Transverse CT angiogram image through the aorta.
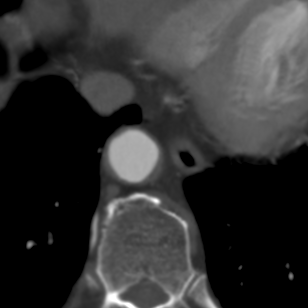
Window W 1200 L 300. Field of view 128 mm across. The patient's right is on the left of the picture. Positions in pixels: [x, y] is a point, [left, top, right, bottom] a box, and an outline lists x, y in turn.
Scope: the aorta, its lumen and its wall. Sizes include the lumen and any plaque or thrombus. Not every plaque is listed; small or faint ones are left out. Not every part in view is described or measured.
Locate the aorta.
[109, 129, 158, 181].
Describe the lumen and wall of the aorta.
Contrast-filled lumen: about 500 HU.
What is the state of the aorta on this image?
Single lumen, without aneurysm or stenosis.
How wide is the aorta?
Measuring 22 by 21 mm.